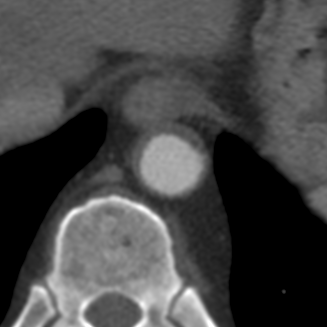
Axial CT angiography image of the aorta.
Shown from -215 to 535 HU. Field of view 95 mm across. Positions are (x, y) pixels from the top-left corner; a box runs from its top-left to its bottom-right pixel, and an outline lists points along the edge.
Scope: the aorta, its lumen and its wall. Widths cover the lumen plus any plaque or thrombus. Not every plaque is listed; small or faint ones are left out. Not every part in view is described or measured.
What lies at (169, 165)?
Patent lumen of the aorta.
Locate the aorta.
(129, 123)-(204, 198).
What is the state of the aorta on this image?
No aneurysm, dissection or stenosis.
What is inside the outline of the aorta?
Patent lumen: (169, 165). Non-calcified plaque or thrombus: (145, 138), along the right anterior wall.
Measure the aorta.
Diameter about 22 mm.